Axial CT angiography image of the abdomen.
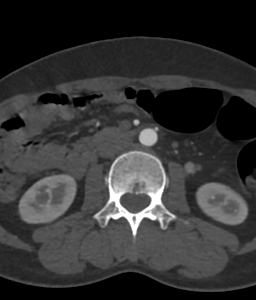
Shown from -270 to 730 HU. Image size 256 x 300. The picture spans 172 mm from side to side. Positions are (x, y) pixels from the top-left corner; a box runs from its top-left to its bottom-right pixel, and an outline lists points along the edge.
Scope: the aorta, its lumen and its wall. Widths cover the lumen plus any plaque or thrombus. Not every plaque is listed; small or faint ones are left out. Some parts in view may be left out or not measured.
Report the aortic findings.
Abdominal aorta outline (144, 129) (152, 129) (156, 134) (156, 140) (150, 145) (143, 144) (140, 141) (140, 133): normal, diameter about 12 mm.